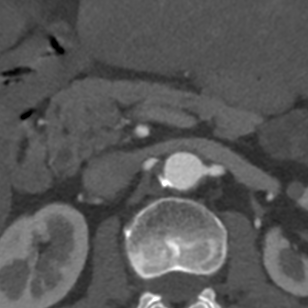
CT angiogram of the abdomen, axial slice.
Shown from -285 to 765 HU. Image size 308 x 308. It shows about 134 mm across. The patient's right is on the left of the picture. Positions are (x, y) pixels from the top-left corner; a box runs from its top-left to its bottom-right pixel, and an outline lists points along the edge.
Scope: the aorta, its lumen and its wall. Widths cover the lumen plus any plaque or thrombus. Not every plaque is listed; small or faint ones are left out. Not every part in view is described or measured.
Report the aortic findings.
Abdominal aorta outline (178, 152) (191, 153) (203, 164) (203, 174) (192, 188) (174, 188) (158, 183) (166, 161): no aneurysm, dissection or stenosis, short axis about 16 mm (oblique cut). Patent lumen: near 460 HU. Wall calcification: (164, 183), along the right posterior wall.